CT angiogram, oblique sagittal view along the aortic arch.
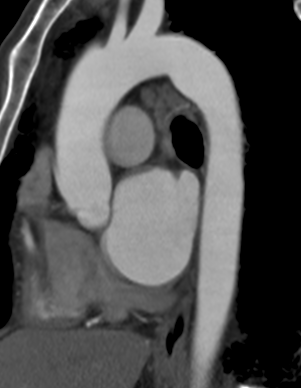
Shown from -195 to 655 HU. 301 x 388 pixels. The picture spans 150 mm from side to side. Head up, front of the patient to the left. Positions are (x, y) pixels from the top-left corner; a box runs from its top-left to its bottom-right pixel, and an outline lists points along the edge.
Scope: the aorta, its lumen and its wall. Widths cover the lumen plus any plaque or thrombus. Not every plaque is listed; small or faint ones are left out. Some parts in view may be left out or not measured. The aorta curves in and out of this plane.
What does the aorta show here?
Aorta from the ascending part to the descending thoracic part outline (113, 28) (156, 28) (156, 35) (193, 40) (222, 63) (233, 88) (241, 131) (241, 214) (231, 297) (201, 387) (193, 386) (193, 349) (210, 147) (201, 109) (168, 74) (141, 79) (105, 122) (103, 181) (111, 186) (105, 219) (78, 219) (57, 186) (56, 133) (67, 83) (87, 50) (105, 45): single lumen, without aneurysm or stenosis, up to about 28 mm wide on this picture.